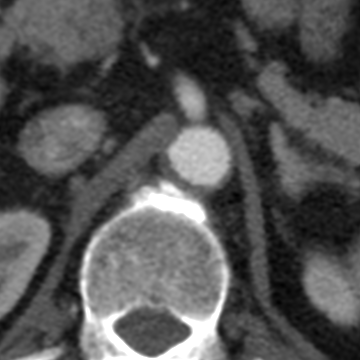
CT angiogram of the aorta, axial slice.
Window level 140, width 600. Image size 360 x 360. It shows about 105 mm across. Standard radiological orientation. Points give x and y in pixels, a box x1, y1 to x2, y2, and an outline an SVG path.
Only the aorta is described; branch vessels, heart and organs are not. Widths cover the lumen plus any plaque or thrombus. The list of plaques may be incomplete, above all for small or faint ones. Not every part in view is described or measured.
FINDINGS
Aorta x1=164 y1=123 x2=234 y2=188: single lumen, without aneurysm or stenosis, diameter about 20 mm. Lumen: outline M190 127H208L225 141L229 165L213 186L193 184L171 165L169 146Z, about 290 HU.
Conclusion:
No aneurysm, dissection or stenosis here.